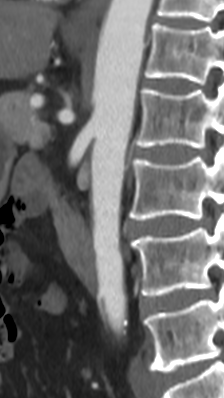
CT angiogram of the abdomen, sagittal view.
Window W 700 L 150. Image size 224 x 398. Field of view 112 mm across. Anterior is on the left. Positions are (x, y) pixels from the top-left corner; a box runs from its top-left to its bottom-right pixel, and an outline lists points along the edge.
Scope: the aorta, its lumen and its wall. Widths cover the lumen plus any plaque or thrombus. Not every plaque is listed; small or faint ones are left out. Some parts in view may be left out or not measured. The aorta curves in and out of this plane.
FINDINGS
Aorta from the descending thoracic part to the abdominal part outline (112, 0) (151, 0) (143, 31) (119, 189) (119, 246) (123, 253) (125, 299) (123, 321) (127, 323) (121, 330) (109, 329) (113, 325) (103, 307) (96, 282) (88, 207) (92, 189) (92, 153) (96, 142) (92, 137) (92, 123) (97, 51): not aneurysmal, dissected or narrowed, up to about 22 mm wide on this picture. Non-calcified wall material: (91, 220), about 80 HU.
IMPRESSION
No aneurysm, dissection or stenosis here. Atherosclerosis, with non-calcified plaque or thrombus.